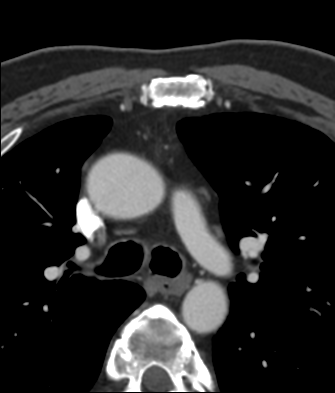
Transverse CT angiogram image through the chest.
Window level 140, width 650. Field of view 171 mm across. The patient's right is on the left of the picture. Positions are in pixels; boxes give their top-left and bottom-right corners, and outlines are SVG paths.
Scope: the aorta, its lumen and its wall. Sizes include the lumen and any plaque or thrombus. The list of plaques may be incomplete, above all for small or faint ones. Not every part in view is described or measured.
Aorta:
Ascending aorta x1=89 y1=155 x2=161 y2=215: no aneurysm, dissection or stenosis, about 31 mm wide, cut at a slant.
Descending thoracic aorta x1=185 y1=283 x2=223 y2=329: normal, 25 x 20 mm. Lumen: near 250 HU.
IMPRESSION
No aneurysm, dissection or stenosis here.